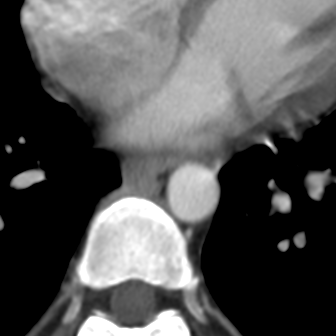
Transverse CT angiography image through the chest.
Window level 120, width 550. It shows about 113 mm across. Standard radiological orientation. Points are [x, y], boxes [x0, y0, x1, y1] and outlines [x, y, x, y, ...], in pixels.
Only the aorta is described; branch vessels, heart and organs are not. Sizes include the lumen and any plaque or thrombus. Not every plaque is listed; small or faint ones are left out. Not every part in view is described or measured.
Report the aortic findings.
[{"segment": "descending thoracic aorta", "location": "[170, 164, 215, 219]", "finding": "normal", "size": "short axis about 16 mm (oblique cut)", "patent lumen": "near 260 HU"}]